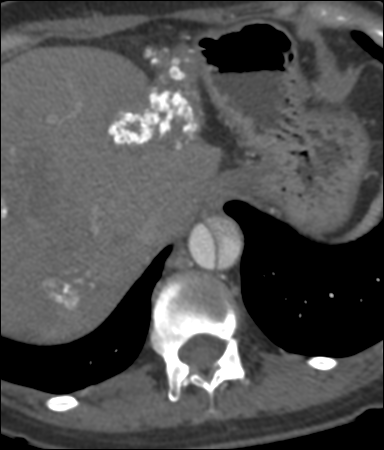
Transverse CT angiography image through the aorta.
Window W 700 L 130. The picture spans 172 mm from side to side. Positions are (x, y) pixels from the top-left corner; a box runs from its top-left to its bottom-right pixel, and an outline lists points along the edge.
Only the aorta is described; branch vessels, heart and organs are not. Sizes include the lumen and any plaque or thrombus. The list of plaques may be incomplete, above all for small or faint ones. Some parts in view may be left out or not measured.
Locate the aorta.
(189, 219)-(239, 267).
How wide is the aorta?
About 22 mm across.
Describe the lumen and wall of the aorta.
True lumen: outline (199, 224) (207, 229) (212, 239) (215, 255) (213, 267) (201, 266) (189, 248) (192, 231), on the right side, about 260 HU. False lumen: (228, 244), along the left wall, about 240 HU.
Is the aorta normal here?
Dissected, with a true and a false lumen.